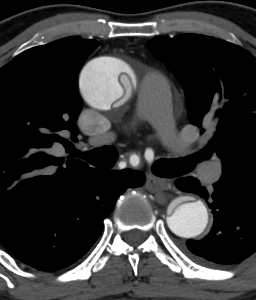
Transverse CT angiogram image through the chest.
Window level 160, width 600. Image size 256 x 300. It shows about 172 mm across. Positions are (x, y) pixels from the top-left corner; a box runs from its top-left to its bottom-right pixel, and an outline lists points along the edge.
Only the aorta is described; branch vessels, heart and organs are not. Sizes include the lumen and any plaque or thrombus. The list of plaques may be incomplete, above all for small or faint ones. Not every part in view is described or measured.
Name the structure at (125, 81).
True lumen of the ascending aorta.
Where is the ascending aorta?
Outline (98, 57) (114, 57) (122, 60) (130, 67) (135, 76) (135, 87) (128, 98) (121, 104) (109, 109) (99, 109) (90, 105) (83, 97) (79, 86) (81, 71) (88, 62).
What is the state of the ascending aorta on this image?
Dissection.
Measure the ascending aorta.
Measuring 38 by 36 mm.
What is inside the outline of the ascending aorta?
True lumen: outline (123, 74) (127, 76) (130, 82) (130, 94) (121, 104) (114, 106) (113, 105) (126, 93) (125, 87) (120, 80), on the left side, near 250 HU. False lumen: (99, 83), about 310 HU.
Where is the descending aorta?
Outline (184, 196) (200, 200) (211, 213) (211, 225) (209, 230) (205, 235) (199, 238) (179, 235) (167, 224) (168, 207) (170, 203) (176, 198).
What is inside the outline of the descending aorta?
True lumen: outline (184, 196) (193, 198) (191, 200) (182, 201) (178, 206) (173, 208) (174, 209) (169, 215) (168, 207) (170, 203) (176, 198), along the right anterior wall. False lumen: (189, 219), about 360 HU. Non-calcified wall material: (206, 229), along the left posterior wall.
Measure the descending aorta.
Measuring 32 by 27 mm.
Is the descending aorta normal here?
Dissected, with a true and a false lumen.
The ascending aorta is involved: Stanford type A.